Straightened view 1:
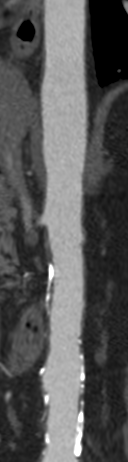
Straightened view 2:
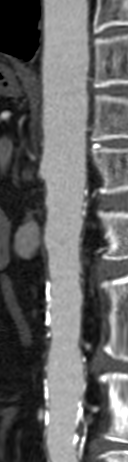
Straightened (curved planar) CT angiography reformats of the aorta in two planes at right angles.
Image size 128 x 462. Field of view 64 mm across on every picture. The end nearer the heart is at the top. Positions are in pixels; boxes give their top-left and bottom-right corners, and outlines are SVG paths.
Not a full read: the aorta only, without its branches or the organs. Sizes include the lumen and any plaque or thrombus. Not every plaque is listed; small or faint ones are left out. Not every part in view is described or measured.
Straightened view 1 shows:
Aorta from the descending thoracic part to the abdominal part outline M46 0H82L83 15L78 214L85 300L76 345L84 378L76 461H43L45 402L39 392L45 389L42 366L51 352L52 325L46 318L44 253L51 239L43 222Z: single lumen, without aneurysm or stenosis, greatest width here about 20 mm. Non-calcified wall material: (x=45, y=424); outline M48 244L53 253L52 261H48L44 253V246Z; (x=80, y=396). Wall calcification: (x=42, y=370); (x=46, y=398); (x=47, y=440); (x=51, y=273); (x=78, y=451); (x=82, y=377).
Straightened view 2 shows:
Aorta from the descending thoracic part to the abdominal part outline M45 0L86 3L83 186L89 200L78 231L83 288L76 344L87 375L81 394L87 435L80 461H49L42 444L45 363L53 341L45 322L41 249L49 217L41 173Z: single lumen, without aneurysm or stenosis, up to about 22 mm wide on this picture. Non-calcified wall material: (x=45, y=252); (x=45, y=447). Wall calcification: (x=46, y=395); (x=48, y=320); (x=80, y=411).
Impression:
No aneurysm, dissection or stenosis here. Atherosclerosis, with calcified and non-calcified wall material.